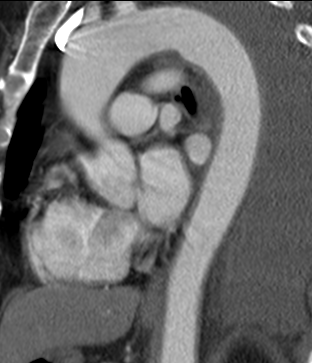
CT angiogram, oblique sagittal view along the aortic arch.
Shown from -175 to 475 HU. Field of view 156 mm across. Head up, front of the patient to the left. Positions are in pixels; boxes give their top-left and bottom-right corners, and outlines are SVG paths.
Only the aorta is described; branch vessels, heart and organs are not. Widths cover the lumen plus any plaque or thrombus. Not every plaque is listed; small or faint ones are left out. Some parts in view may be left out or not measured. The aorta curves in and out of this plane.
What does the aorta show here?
Aorta from the ascending part to the diaphragm: outline M125 2L142 12L166 6L196 10L225 26L245 51L257 86L261 115L254 155L242 196L198 286L193 362L161 359L171 274L223 132L218 87L200 65L168 47L139 57L117 82L99 115L106 135L82 127L61 95L69 34L109 22Z
- finding: not aneurysmal, dissected or narrowed
- size: greatest width here about 32 mm